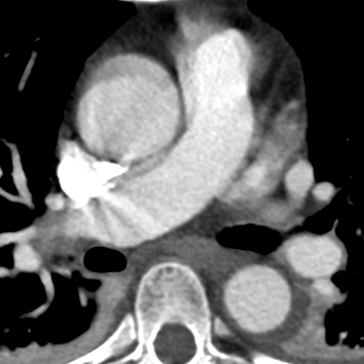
Transverse CT angiogram image through the chest.
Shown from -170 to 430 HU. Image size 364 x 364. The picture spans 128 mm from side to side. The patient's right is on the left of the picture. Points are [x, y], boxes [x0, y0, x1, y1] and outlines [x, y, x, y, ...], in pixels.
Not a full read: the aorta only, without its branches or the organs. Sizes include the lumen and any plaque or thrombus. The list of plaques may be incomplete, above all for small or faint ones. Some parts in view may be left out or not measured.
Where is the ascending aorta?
[81, 59, 177, 163].
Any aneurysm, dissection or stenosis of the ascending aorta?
No dissection or stenosis seen; the true width is hard to judge on this cut.
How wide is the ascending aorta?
Short axis about 33 mm (oblique cut).
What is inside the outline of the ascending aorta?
Contrast-filled lumen: near 290 HU.
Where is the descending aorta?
[228, 268, 289, 332].
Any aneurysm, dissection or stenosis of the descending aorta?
Unremarkable.
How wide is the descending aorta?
Measuring 23 by 22 mm.
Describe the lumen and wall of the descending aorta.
Contrast-filled lumen: near 290 HU.